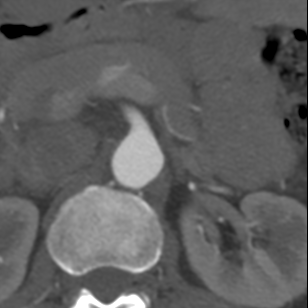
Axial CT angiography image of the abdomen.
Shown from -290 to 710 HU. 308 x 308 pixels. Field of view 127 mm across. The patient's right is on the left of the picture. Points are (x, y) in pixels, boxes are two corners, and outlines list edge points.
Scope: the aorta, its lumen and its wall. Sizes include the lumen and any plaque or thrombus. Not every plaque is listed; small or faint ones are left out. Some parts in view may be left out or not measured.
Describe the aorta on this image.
Abdominal aorta (114, 131)-(161, 186): single lumen, without aneurysm or stenosis, about 18 mm wide, cut at a slant.